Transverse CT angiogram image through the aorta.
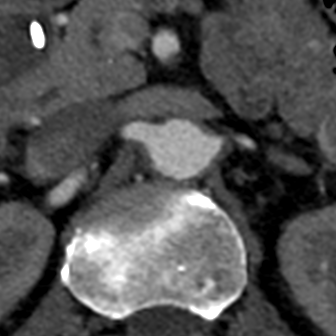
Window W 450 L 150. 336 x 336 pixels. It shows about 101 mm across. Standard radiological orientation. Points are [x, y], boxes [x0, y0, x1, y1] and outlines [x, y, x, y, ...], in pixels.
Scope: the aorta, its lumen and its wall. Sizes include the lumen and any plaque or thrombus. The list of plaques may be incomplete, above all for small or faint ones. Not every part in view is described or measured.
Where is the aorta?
[144, 119, 212, 178].
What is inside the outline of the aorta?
Patent lumen: near 220 HU.
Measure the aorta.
About 19 mm across.
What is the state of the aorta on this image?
Not aneurysmal, dissected or narrowed.